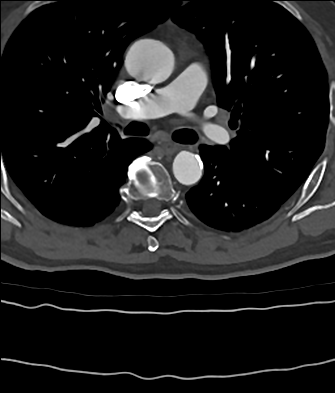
Transverse CT angiogram image through the chest.
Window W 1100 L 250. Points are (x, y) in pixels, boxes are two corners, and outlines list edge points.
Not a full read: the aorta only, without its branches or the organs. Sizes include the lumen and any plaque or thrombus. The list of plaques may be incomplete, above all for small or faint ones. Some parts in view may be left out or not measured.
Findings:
Proximal ascending aorta outline (140, 41) (155, 41) (166, 47) (172, 54) (171, 71) (167, 77) (160, 82) (150, 83) (148, 80) (136, 79) (127, 70) (126, 60) (131, 47) (136, 42): single lumen, without aneurysm or stenosis. Contrast-filled lumen: about 400 HU.
Descending aorta outline (182, 151) (198, 156) (202, 162) (201, 174) (197, 180) (190, 184) (181, 182) (174, 174) (173, 162): no aneurysm, dissection or stenosis. Contrast-filled lumen: about 510 HU. Calcified plaque: (197, 157), on the left anterior side.
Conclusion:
No aneurysm, dissection or stenosis here. Calcified plaque.